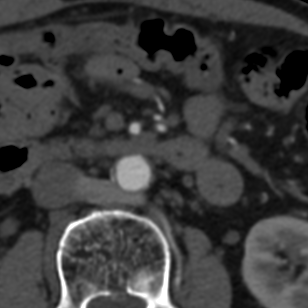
Axial CT angiography image of the abdomen.
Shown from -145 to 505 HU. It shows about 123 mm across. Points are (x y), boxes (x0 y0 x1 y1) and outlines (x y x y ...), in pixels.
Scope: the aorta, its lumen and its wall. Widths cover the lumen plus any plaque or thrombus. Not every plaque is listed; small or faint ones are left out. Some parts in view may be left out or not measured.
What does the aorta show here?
Abdominal aorta (112 151 153 193): no aneurysm, dissection or stenosis, measuring 18 by 17 mm.